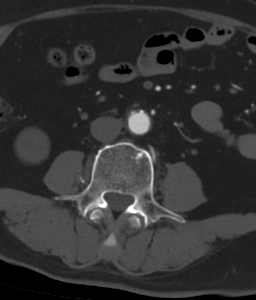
Transverse CT angiography image through the abdomen.
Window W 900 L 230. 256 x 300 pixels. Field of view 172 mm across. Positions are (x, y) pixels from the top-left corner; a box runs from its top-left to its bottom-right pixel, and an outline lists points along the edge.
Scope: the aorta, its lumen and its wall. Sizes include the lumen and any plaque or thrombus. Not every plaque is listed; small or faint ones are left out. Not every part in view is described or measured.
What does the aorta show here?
Abdominal aorta: outline (133, 110) (143, 110) (149, 116) (148, 128) (142, 133) (136, 133) (129, 127) (129, 114)
- finding: not aneurysmal, dissected or narrowed
- size: measuring 17 by 14 mm
- lumen: about 440 HU